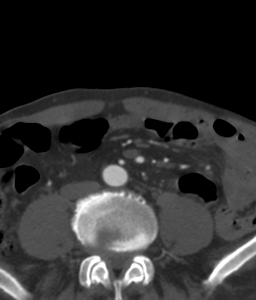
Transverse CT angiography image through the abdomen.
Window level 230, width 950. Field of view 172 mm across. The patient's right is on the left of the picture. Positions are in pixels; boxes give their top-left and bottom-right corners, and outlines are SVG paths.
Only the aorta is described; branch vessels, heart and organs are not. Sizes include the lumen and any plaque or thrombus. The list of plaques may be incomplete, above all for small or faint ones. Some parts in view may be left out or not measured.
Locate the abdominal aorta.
x1=103 y1=165 x2=126 y2=186.
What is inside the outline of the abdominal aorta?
Lumen: about 420 HU.
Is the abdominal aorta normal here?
No aneurysm, dissection or stenosis.
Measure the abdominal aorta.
17 x 14 mm.